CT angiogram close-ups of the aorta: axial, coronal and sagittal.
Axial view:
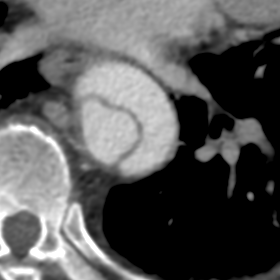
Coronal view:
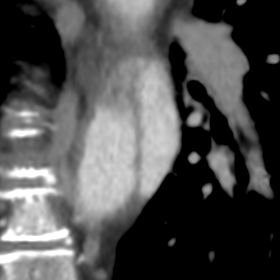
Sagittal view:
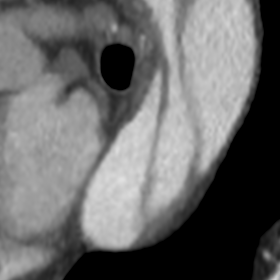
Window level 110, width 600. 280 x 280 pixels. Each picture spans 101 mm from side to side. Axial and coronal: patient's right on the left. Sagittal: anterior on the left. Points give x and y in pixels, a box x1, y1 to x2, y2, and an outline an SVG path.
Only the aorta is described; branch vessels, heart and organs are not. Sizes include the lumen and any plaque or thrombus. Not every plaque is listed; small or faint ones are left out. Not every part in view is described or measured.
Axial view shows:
Descending thoracic aorta outline M106 63L127 65L142 72L162 91L172 112L173 136L164 156L138 171L106 169L93 164L80 151L74 137V119L82 104L80 81L93 67Z: dissection, with two lumens, about 36 mm wide, cut at a slant. True lumen: (x=109, y=133), on the right posterior side. False lumen: outline M106 63L127 65L147 76L162 91L172 112L173 136L166 145L164 156L138 171L123 169L121 163L131 157L145 139L143 123L122 104L111 103L93 91L84 95L80 93V82L87 73Z, on the left anterior side, about 280 HU. Non-calcified plaque or thrombus: outline M78 112L83 114L86 147L105 164L112 163L133 143L138 144L134 153L123 160L118 169L97 166L82 153L74 137V119Z, on the right posterior side; (x=139, y=126), on the left posterior side.
Summary:
Dissection of the descending thoracic aorta.